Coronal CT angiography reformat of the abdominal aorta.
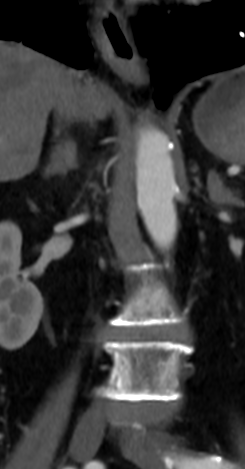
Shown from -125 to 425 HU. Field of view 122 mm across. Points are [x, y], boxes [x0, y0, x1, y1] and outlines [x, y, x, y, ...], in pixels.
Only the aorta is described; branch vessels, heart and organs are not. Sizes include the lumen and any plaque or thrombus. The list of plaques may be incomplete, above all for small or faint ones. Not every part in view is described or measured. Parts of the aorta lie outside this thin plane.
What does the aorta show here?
Abdominal aorta outline [141, 127, 157, 127, 173, 145, 169, 153, 173, 160, 177, 184, 176, 198, 173, 200, 176, 212, 176, 231, 167, 249, 161, 249, 156, 244, 137, 204, 134, 160, 135, 146]: single lumen, without aneurysm or stenosis, up to about 20 mm wide on this picture. Calcified plaque: [170, 145].